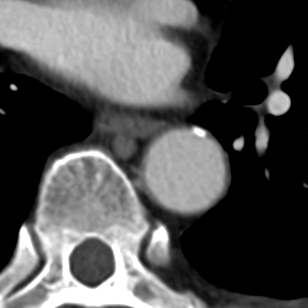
Transverse CT angiogram image through the chest.
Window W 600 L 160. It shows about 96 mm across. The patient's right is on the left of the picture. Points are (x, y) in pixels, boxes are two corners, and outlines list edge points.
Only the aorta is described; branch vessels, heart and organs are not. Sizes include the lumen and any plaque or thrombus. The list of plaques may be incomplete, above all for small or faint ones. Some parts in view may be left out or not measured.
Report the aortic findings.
Descending aorta outline (190, 128) (197, 128) (220, 153) (222, 187) (198, 209) (176, 209) (168, 207) (148, 185) (150, 150) (165, 135): no aneurysm, dissection or stenosis, measuring 25 by 24 mm. Wall calcification: (200, 132), along the anterior wall.